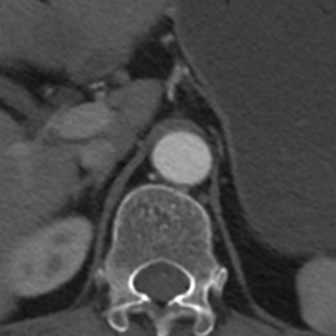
CT angiography of the aorta, axial slice.
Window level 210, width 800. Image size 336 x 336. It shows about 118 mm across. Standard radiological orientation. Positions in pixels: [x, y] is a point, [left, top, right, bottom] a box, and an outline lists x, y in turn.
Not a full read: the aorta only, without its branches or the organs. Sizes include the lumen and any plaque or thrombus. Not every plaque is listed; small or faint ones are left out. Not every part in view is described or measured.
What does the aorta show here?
Aorta outline [168, 126, 184, 126, 207, 145, 211, 168, 199, 182, 174, 180, 159, 171, 151, 161, 149, 141, 158, 130]: single lumen, without aneurysm or stenosis, short axis about 18 mm (oblique cut). Non-calcified plaque or thrombus: [157, 136], on the right anterior side.